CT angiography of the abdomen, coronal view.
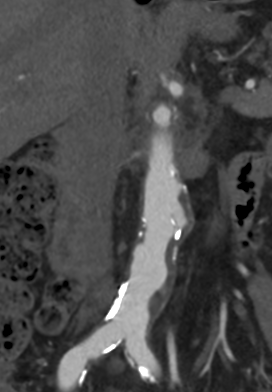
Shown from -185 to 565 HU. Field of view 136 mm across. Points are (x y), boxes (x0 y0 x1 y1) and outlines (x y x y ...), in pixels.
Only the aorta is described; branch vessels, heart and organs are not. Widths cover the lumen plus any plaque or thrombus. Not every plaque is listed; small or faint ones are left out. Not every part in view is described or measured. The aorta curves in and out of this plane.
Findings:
Abdominal aorta outline (171 161 177 167 177 183 187 191 193 223 189 232 179 235 182 241 177 245 166 304 145 326 95 333 108 323 104 319 121 284 131 275 144 214 138 206 140 190 150 163): narrowed lumen (stenosis), greatest width here about 23 mm. Contrast-filled lumen: outline (151 163 168 164 170 179 175 179 181 188 177 201 186 221 178 227 174 217 169 217 173 228 163 253 166 276 147 300 146 325 97 333 118 317 129 284 134 279 131 268 135 249 147 235 144 203). Non-calcified plaque or thrombus: outline (141 189 145 190 142 211 138 206); outline (171 238 182 240 179 244 174 244 171 251 171 261 175 266 174 279 166 304 159 307 157 310 159 313 154 319 150 319 148 300 166 279 167 267 164 253); outline (180 192 187 194 189 200 187 205 193 214 190 217 193 223 187 232 182 231 187 219 178 201). Wall calcification: (112 312); (172 221); (177 235).
IMPRESSION
Stenosis of the abdominal aorta. Aortic wall calcification.